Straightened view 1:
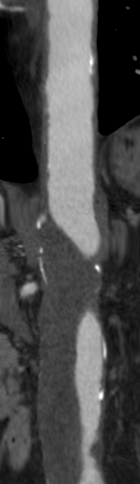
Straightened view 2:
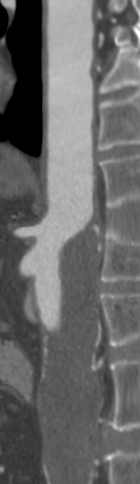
Straightened (curved planar) CT angiogram reformats of the aorta in two planes at right angles.
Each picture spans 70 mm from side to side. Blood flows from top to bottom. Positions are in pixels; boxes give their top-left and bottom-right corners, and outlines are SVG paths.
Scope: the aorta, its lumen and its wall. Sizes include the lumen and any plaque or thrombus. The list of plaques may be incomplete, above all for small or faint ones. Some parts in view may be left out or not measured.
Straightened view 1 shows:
Descending thoracic aorta x1=45 y1=0 x2=94 y2=201: not aneurysmal, dissected or narrowed, greatest width here about 23 mm. Wall calcification: (x=91, y=62).
Aorta from the diaphragm to the abdominal part x1=34 y1=198 x2=105 y2=483: dissection, greatest width here about 32 mm. True lumen: outline M52 198L57 201L68 199L69 201L92 202L98 232V248L94 254L88 257L58 226L50 210L49 200Z; outline M90 311L94 314L100 330L103 351L98 391L100 414L94 433L95 437L88 450L99 473L100 483H80L84 459L81 408L75 381L76 344L82 317Z. False lumen: outline M49 215L81 252L88 258L96 256L93 268L100 278L99 309L81 317L75 344L83 459L79 483L47 482L37 424L44 358L39 327L48 279L44 248L35 239Z; outline M97 433L101 435V440L97 443L100 466H96L89 450Z. Wall calcification: (x=97, y=267); (x=100, y=395); (x=104, y=352).
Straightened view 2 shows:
Descending thoracic aorta x1=47 y1=0 x2=93 y2=202: not aneurysmal, dissected or narrowed, greatest width here about 23 mm.
Aorta from the diaphragm to the abdominal part x1=32 y1=198 x2=102 y2=483: dissection, with two lumens, greatest width here about 32 mm. True lumen: (x=63, y=222). False lumen: (x=70, y=412), about 30 HU.
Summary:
Dissection of the aorta. Aortic wall calcification.